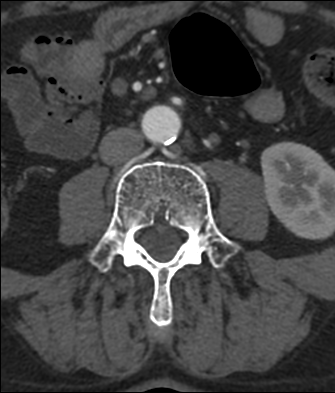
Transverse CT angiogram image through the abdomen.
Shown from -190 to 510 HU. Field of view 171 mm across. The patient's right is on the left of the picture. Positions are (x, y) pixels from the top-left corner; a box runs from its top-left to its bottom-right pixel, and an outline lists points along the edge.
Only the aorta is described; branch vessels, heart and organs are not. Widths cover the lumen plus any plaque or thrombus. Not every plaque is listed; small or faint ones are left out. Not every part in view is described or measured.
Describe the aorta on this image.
[{"segment": "abdominal aorta", "location": "outline (159, 106) (172, 110) (178, 119) (177, 137) (169, 144) (153, 140) (143, 129) (144, 115)", "finding": "no aneurysm, dissection or stenosis", "size": "diameter about 19 mm", "calcified plaque": "(170, 141), along the left posterior wall"}]